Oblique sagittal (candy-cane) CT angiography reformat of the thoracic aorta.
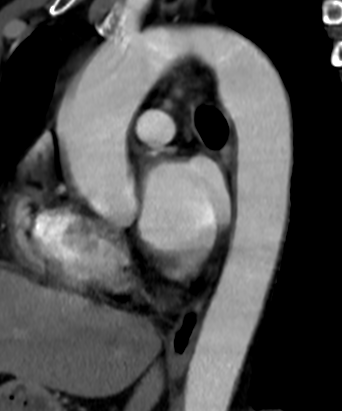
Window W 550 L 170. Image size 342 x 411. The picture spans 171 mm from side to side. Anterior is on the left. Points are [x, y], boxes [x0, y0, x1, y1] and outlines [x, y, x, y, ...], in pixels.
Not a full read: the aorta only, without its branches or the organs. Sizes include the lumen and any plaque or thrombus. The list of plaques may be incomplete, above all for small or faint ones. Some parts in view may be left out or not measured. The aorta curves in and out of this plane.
Findings:
Aorta from the ascending part to the descending thoracic part [58, 28, 291, 410]: single lumen, without aneurysm or stenosis, up to about 34 mm wide on this picture.
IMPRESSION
No aneurysm, dissection or stenosis here.